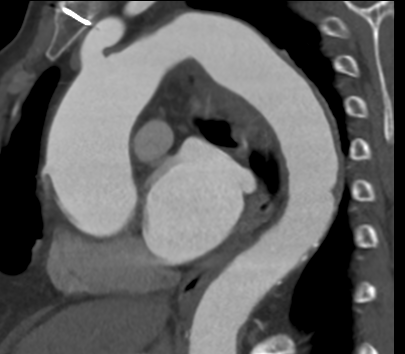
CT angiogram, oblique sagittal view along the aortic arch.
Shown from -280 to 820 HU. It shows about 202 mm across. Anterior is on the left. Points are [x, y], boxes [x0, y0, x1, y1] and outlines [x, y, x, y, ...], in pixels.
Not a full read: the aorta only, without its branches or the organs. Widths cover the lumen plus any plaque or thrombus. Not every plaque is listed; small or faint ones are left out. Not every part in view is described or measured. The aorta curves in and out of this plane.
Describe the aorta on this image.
Aorta from the ascending part to the diaphragm: [44, 12, 337, 353]
- finding: mild dilatation in the ascending part
- size: up to about 40 mm wide on this picture
- non-calcified wall material: outline [245, 240, 256, 242, 239, 253, 221, 272, 218, 272, 216, 266, 229, 258, 226, 253, 241, 248, 240, 244], about 60 HU